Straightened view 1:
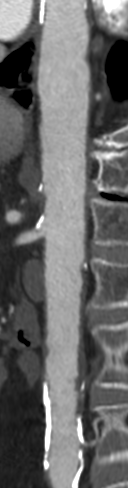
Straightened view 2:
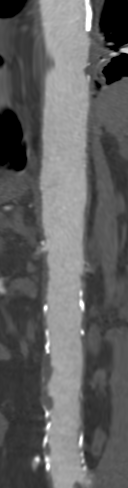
Straightened (curved planar) CT angiogram reformats of the aorta in two planes at right angles.
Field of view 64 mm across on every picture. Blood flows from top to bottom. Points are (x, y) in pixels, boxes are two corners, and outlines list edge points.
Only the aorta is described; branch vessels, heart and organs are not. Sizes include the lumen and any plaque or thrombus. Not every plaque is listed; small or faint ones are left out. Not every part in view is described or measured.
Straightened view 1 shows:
Aorta from the descending thoracic part to the abdominal part: (32, 0)-(92, 487)
- finding: not aneurysmal, dissected or narrowed
- size: greatest width here about 26 mm
- non-calcified wall material: (79, 411); outline (80, 344) (84, 346) (85, 361) (83, 362) (83, 378) (77, 385)
- calcified plaque: (40, 188); (41, 13); (41, 219); (48, 432); (75, 487); (79, 430)
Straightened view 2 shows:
Aorta from the descending thoracic part to the abdominal part: (34, 0)-(93, 487)
- finding: single lumen, without aneurysm or stenosis
- size: up to about 25 mm wide on this picture
- non-calcified wall material: (46, 366); (46, 400)
- calcified plaque: (48, 426); (81, 303); (88, 26)
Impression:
No aneurysm, dissection or stenosis here. Atherosclerosis, with calcified and non-calcified wall material.